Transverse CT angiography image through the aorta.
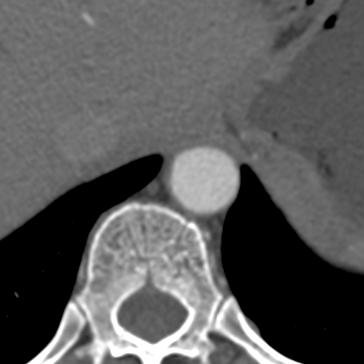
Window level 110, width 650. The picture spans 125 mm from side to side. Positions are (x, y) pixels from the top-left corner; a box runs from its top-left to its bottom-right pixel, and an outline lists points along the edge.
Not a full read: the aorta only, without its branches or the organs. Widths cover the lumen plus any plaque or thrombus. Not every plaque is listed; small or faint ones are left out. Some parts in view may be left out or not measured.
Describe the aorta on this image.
Aorta: (172, 150)-(236, 209)
- finding: unremarkable
- size: about 22 mm across
- contrast-filled lumen: near 250 HU